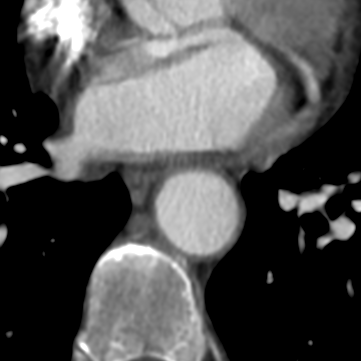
CT angiography of the chest, axial slice.
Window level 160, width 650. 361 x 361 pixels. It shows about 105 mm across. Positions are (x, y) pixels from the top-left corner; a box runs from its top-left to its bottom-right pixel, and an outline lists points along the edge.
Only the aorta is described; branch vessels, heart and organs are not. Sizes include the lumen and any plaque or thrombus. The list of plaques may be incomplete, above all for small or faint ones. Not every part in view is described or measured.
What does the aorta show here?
Descending thoracic aorta (157, 172)-(236, 254): not aneurysmal, dissected or narrowed, measuring 25 by 23 mm.